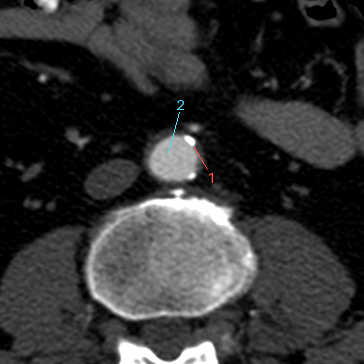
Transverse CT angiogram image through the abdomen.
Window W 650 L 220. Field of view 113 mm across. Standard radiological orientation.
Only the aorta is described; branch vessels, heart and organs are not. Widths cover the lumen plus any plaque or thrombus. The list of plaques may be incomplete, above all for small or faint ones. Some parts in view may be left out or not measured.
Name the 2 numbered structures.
1. Wall calcification in the abdominal aorta.
2. Contrast-filled lumen of the abdominal aorta.
No aneurysm, dissection or stenosis here. Atherosclerosis, with aortic wall calcification.